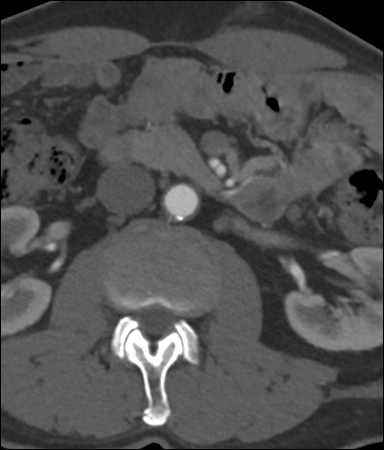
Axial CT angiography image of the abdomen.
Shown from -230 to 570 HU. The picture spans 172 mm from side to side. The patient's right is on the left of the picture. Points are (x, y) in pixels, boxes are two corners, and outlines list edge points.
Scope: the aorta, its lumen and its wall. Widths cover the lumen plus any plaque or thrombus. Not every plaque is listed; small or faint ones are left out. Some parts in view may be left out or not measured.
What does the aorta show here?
Abdominal aorta: (164, 185)-(200, 218)
- finding: no aneurysm, dissection or stenosis
- size: about 16 mm across
- calcified plaque: (180, 218), along the posterior wall